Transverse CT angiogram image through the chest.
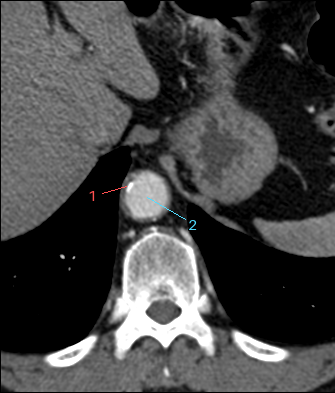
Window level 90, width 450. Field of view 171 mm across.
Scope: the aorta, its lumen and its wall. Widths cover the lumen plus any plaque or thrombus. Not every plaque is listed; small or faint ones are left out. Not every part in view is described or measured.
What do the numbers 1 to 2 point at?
1. Wall calcification in the descending thoracic aorta.
2. Patent lumen of the descending thoracic aorta.
No aneurysm, dissection or stenosis here. Aortic wall calcification.